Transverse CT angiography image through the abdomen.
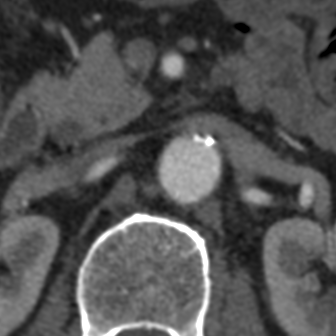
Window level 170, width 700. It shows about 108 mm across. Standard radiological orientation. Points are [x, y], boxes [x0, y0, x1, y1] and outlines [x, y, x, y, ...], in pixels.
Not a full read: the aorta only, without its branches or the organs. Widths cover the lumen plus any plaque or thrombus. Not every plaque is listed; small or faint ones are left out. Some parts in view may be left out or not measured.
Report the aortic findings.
[{"segment": "abdominal aorta", "location": "outline [189, 135, 208, 135, 213, 139, 219, 156, 219, 175, 213, 187, 198, 200, 181, 202, 162, 186, 160, 164, 170, 144]", "finding": "no aneurysm, dissection or stenosis", "size": "23 x 19 mm", "patent lumen": "about 290 HU", "calcified plaque": "[209, 141], on the left anterior side"}]